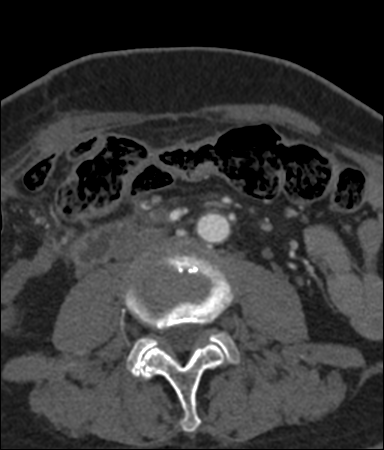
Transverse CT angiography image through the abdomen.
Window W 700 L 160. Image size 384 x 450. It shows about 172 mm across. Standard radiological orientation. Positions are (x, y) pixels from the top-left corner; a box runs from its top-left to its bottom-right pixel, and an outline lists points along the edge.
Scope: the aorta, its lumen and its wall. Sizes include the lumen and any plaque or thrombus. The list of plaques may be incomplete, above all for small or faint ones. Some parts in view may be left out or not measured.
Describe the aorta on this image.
Abdominal aorta (198, 215)-(228, 240): single lumen, without aneurysm or stenosis, 14 x 12 mm.